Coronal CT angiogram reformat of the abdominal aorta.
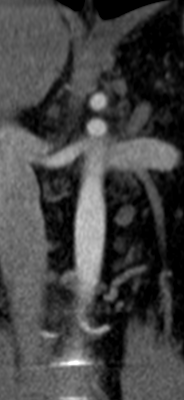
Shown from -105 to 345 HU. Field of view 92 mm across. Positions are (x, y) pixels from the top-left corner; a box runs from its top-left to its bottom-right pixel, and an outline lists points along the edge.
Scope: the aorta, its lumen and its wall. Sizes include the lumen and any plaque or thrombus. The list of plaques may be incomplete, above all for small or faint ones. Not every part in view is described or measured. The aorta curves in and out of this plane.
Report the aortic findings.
Abdominal aorta outline (91, 158) (97, 158) (95, 164) (99, 165) (99, 191) (103, 205) (102, 249) (96, 280) (90, 289) (83, 289) (83, 283) (77, 273) (76, 214) (83, 185) (90, 173): normal, up to about 14 mm wide on this picture.